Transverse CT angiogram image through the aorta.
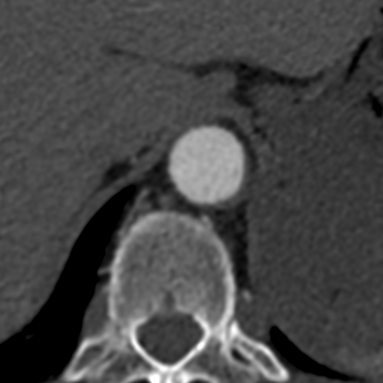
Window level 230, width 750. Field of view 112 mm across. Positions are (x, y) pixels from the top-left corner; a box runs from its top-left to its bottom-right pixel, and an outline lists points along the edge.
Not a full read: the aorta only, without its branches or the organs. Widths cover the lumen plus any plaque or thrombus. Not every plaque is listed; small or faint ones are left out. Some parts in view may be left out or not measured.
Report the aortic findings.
Aorta (170, 126)-(249, 205): no aneurysm, dissection or stenosis, about 23 mm across.